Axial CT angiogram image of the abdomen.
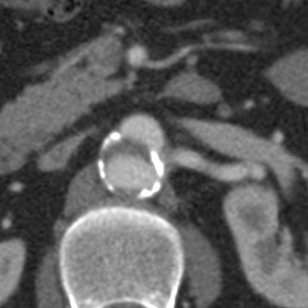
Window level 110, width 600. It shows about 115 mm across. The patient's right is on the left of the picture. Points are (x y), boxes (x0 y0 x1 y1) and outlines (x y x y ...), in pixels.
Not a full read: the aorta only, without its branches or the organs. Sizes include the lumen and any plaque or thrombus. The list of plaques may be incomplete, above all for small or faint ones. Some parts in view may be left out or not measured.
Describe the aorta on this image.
Abdominal aorta: (98 117 163 198)
- finding: dissection, with two lumens
- size: 31 x 25 mm
- true lumen: outline (132 117 151 119 161 133 161 146 157 149 139 137 130 137 122 127), on the anterior side
- false lumen: outline (119 155 151 164 157 175 148 185 131 185 128 188 116 184 107 167), on the posterior side, near 230 HU
- non-calcified wall material: (133 148), on the anterior side, near 60 HU
- wall calcification: (115 136), on the right anterior side; (155 158), on the left side; (156 187), on the posterior side